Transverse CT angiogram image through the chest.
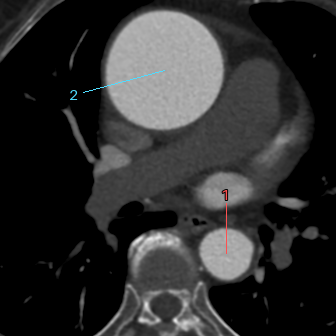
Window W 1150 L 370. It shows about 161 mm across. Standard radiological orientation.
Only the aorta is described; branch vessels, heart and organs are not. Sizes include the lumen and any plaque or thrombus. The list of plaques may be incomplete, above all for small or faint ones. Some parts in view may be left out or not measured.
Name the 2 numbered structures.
1. Contrast-filled lumen of the descending aorta.
2. Contrast-filled lumen of the ascending aorta.
Aneurysm of the ascending aorta.